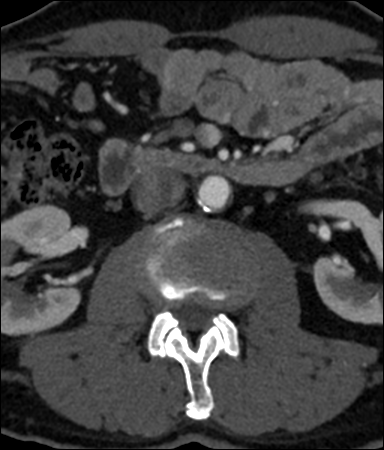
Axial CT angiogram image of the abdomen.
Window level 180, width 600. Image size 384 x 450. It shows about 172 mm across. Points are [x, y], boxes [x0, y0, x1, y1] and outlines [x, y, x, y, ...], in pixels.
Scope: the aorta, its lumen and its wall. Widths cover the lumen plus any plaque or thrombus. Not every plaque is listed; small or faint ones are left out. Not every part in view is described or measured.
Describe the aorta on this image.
[{"segment": "abdominal aorta", "location": "[197, 176, 228, 212]", "finding": "no aneurysm, dissection or stenosis", "size": "short axis about 13 mm (oblique cut)", "wall calcification": "[206, 209], on the posterior side"}]